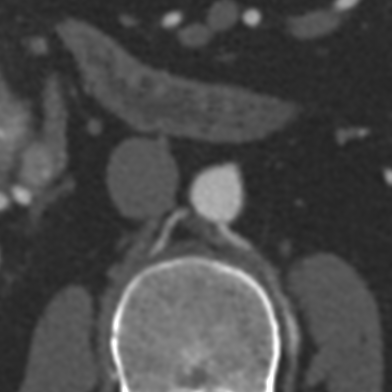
Axial CT angiography image of the abdomen.
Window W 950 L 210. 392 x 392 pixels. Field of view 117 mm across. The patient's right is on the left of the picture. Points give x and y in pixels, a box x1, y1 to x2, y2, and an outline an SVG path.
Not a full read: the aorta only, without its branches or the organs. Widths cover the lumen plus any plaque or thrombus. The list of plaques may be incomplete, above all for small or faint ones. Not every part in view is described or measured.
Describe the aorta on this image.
Abdominal aorta x1=193 y1=168 x2=240 y2=223: no aneurysm, dissection or stenosis, about 15 mm across.